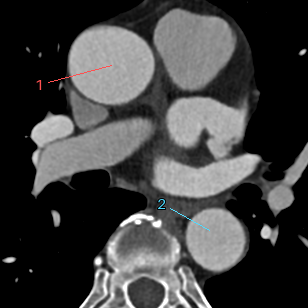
CT angiography of the chest, axial slice.
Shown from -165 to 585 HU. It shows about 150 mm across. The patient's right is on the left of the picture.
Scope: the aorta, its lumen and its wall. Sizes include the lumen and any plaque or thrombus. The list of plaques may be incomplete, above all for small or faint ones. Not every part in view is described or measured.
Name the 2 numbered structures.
1. Lumen of the proximal ascending aorta.
2. Lumen of the descending thoracic aorta.
Borderline calibre of the proximal ascending aorta.